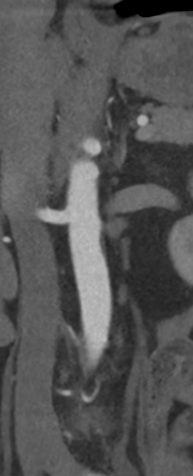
Coronal CT angiography reformat of the abdominal aorta.
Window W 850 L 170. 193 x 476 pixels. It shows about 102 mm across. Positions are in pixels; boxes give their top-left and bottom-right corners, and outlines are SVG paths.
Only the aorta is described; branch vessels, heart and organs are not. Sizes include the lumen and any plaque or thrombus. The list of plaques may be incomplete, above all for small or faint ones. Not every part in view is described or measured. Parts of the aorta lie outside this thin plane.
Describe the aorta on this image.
Abdominal aorta outline M82 158L94 164L98 171L95 179L96 210L101 224L98 243L107 269L109 288L107 338L97 357L83 356L82 346L87 344V340L73 263L70 224L62 222V211L68 204L72 166Z: not aneurysmal, dissected or narrowed, cut off-center by this plane.